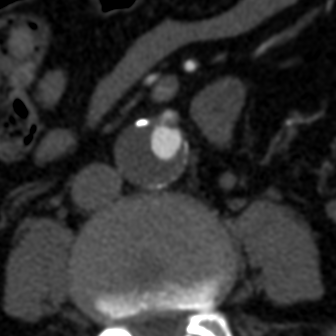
Axial CT angiography image of the abdomen.
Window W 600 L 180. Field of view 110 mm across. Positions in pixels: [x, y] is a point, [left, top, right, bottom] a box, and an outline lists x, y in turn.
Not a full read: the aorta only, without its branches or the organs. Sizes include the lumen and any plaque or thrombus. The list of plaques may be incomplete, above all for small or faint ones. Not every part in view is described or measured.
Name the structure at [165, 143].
Contrast-filled lumen of the abdominal aorta.
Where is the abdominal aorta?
Outline [135, 119, 163, 119, 171, 123, 187, 143, 185, 166, 175, 181, 166, 185, 139, 185, 119, 173, 115, 165, 115, 141, 121, 129].
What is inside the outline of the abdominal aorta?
Contrast-filled lumen: outline [160, 125, 177, 129, 181, 137, 179, 148, 169, 158, 160, 158, 151, 147, 151, 134], on the left anterior side, taking 20% of the vessel's area. Non-calcified plaque or thrombus: [136, 158]. Calcified plaque: [142, 122], along the anterior wall.
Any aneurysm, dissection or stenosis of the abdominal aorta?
Narrowed lumen (stenosis).
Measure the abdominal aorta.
Measuring 25 by 22 mm.